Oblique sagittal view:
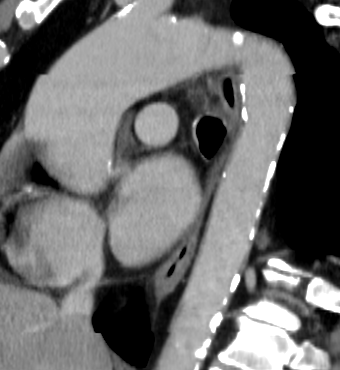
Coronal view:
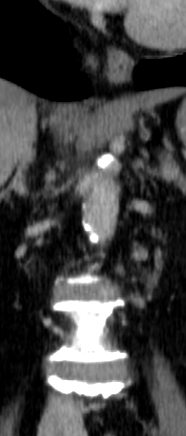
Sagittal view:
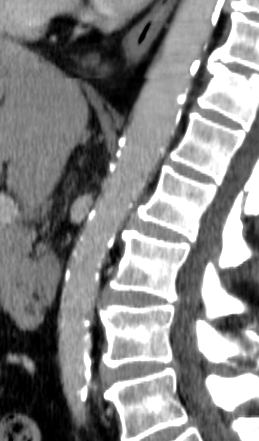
Oblique sagittal, coronal and sagittal CT reformats along the aorta.
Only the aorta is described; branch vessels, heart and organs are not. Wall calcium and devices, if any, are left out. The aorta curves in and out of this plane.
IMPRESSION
This is a venous-phase CT. Attenuation in the aorta is near 140 HU. No significant aortic disease.